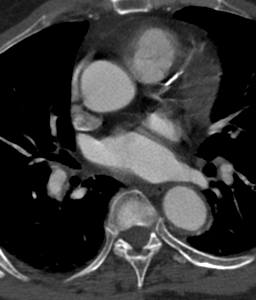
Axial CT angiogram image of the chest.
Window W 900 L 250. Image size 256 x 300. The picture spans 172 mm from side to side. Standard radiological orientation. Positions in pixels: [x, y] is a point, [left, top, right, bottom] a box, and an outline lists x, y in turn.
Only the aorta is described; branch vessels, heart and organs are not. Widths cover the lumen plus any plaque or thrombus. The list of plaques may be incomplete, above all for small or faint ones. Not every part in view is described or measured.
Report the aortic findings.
[{"segment": "proximal ascending aorta", "location": "[81, 62, 133, 111]", "finding": "borderline calibre; not dissected or narrowed", "size": "36 x 33 mm", "contrast-filled lumen": "about 360 HU"},
{"segment": "descending aorta", "location": "[161, 185, 210, 233]", "finding": "single lumen, without aneurysm or stenosis", "size": "about 30 mm wide, cut at a slant", "non-calcified plaque or thrombus": "[208, 218], on the left posterior side"}]